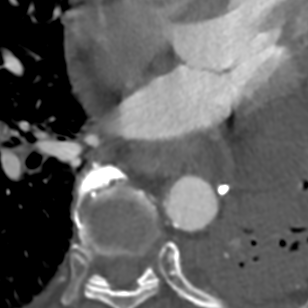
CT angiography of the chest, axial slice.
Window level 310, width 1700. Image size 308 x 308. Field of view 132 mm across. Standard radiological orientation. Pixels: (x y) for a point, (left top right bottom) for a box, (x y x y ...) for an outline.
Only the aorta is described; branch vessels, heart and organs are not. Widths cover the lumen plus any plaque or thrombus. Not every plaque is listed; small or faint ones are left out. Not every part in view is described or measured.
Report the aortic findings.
Descending thoracic aorta (163 176 216 230): not aneurysmal, dissected or narrowed, measuring 24 by 22 mm. Calcified plaque: (176 224), on the right posterior side.